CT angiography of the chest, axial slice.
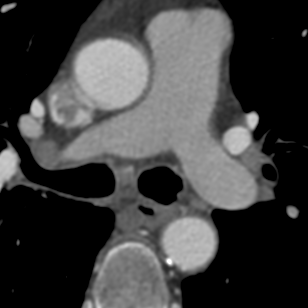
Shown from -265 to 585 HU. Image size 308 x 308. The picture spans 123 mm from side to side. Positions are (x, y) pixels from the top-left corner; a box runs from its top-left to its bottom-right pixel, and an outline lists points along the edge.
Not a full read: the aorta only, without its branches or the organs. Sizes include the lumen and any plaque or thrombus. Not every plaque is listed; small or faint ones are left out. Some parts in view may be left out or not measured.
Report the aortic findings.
Ascending aorta: outline (98, 40) (125, 42) (137, 49) (147, 64) (145, 86) (124, 106) (103, 108) (79, 91) (74, 63) (85, 47)
- finding: single lumen, without aneurysm or stenosis
- size: about 29 mm across
- patent lumen: near 340 HU
Descending aorta: outline (182, 218) (202, 220) (214, 233) (214, 249) (200, 266) (180, 267) (168, 264) (165, 260) (163, 235) (174, 221)
- finding: no aneurysm, dissection or stenosis
- size: diameter about 21 mm
- patent lumen: about 330 HU
- wall calcification: (169, 261), on the right posterior side